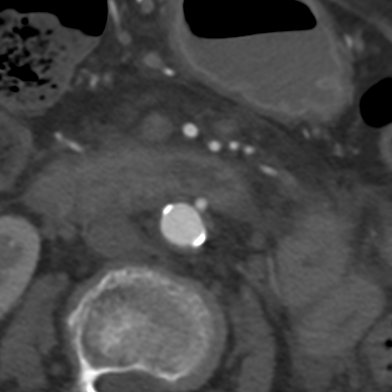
CT angiogram of the abdomen, axial slice.
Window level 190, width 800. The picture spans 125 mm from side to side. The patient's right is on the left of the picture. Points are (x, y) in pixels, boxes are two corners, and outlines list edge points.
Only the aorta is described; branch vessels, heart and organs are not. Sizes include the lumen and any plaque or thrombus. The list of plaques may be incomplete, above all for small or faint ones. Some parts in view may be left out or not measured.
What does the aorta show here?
Abdominal aorta outline (166, 205) (187, 205) (198, 214) (206, 226) (200, 246) (186, 248) (163, 233) (161, 210): single lumen, without aneurysm or stenosis, short axis about 12 mm (oblique cut). Contrast-filled lumen: outline (175, 205) (191, 207) (202, 224) (189, 245) (180, 244) (163, 233) (161, 219). Calcified plaque: (167, 209), on the right anterior side; (200, 240), on the left posterior side.